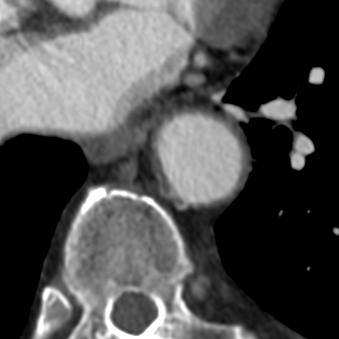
Transverse CT angiogram image through the chest.
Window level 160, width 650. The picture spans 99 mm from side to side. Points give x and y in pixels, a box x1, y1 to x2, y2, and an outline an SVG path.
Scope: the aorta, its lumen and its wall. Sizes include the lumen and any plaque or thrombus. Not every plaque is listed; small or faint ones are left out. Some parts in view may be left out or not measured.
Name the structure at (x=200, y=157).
Patent lumen of the descending aorta.
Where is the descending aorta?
Outline M184 113L221 115L242 132L247 142V178L221 204H184L160 183L156 172L158 132L175 115Z.
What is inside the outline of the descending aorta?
Patent lumen: near 290 HU. Non-calcified plaque or thrombus: outline M227 119L242 132L249 148V171L240 189L235 186L243 155L238 138L225 126Z, along the left wall, about 50 HU.
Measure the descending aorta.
29 x 27 mm.
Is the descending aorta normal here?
Not aneurysmal, dissected or narrowed.